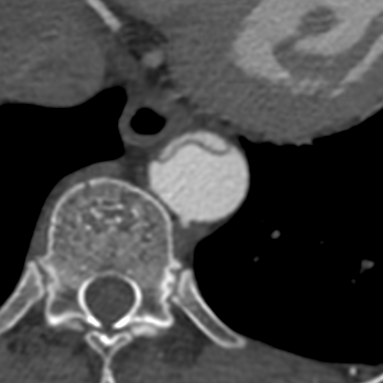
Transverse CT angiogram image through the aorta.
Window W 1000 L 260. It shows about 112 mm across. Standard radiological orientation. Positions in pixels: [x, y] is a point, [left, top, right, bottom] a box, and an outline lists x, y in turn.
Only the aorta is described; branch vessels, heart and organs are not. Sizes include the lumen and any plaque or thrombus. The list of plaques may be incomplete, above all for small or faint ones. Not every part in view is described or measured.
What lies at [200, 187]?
False lumen of the aorta.
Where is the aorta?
Outline [196, 132, 209, 132, 223, 139, 246, 165, 243, 197, 230, 213, 216, 220, 182, 220, 150, 183, 150, 167, 164, 148, 171, 141].
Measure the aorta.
Measuring 28 by 26 mm.
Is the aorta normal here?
Dissection.
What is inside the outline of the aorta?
True lumen: [211, 141], along the anterior wall, about 400 HU. False lumen: outline [188, 145, 213, 157, 236, 155, 243, 166, 243, 197, 230, 213, 216, 220, 182, 220, 150, 183, 150, 167, 162, 159, 172, 159], near 490 HU.